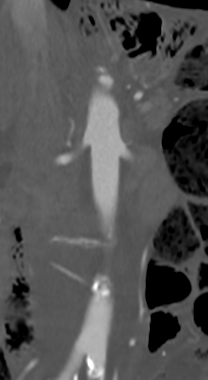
CT angiography of the abdomen, coronal view.
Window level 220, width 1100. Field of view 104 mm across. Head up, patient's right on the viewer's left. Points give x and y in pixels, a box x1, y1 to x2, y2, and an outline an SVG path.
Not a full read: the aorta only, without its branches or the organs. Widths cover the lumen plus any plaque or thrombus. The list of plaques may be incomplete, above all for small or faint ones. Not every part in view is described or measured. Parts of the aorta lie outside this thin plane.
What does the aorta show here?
Abdominal aorta x1=84 y1=95 x2=123 y2=217: no aneurysm, dissection or stenosis, greatest width here about 16 mm.
Abdominal aorta outline M95 276H107L109 280L107 300L109 317L105 334L104 362H85L83 359L70 362L87 321L91 306L89 296L92 278Z: not aneurysmal, dissected or narrowed, up to about 14 mm wide on this picture. Lumen: (x=93, y=338), about 430 HU. Calcified plaque: (x=90, y=362); (x=95, y=286); (x=105, y=292).